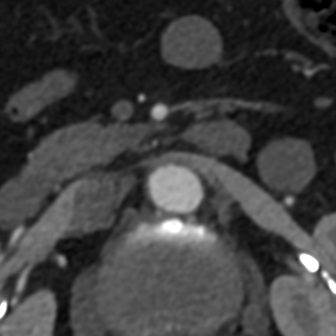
CT angiography of the aorta, axial slice.
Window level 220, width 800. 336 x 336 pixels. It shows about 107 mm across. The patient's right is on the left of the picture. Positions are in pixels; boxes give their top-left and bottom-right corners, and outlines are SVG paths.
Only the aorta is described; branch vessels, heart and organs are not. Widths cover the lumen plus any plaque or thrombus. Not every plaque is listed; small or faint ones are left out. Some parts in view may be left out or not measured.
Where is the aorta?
x1=150 y1=165 x2=200 y2=211.
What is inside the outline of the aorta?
Patent lumen: about 350 HU.
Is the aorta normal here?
Unremarkable.
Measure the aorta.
Measuring 17 by 15 mm.